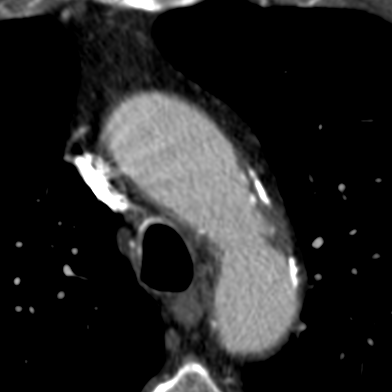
Axial CT angiogram image of the upper chest.
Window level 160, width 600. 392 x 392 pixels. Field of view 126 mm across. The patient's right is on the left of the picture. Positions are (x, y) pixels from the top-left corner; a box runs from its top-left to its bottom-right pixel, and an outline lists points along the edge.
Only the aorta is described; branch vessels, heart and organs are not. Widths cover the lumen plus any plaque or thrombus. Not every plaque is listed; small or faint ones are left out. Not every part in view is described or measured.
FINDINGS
Aortic arch outline (138, 95) (173, 97) (202, 114) (231, 145) (236, 161) (248, 166) (263, 185) (263, 217) (271, 238) (294, 260) (300, 279) (292, 330) (271, 353) (231, 351) (222, 342) (214, 326) (216, 287) (222, 275) (216, 244) (117, 168) (105, 128) (113, 112): no aneurysm, dissection or stenosis, cut lengthwise, about 30 mm wide. Wall calcification: (261, 191); (293, 270).
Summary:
No aneurysm, dissection or stenosis here. Atherosclerosis, with calcified plaque.